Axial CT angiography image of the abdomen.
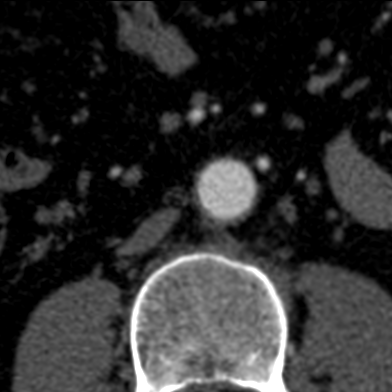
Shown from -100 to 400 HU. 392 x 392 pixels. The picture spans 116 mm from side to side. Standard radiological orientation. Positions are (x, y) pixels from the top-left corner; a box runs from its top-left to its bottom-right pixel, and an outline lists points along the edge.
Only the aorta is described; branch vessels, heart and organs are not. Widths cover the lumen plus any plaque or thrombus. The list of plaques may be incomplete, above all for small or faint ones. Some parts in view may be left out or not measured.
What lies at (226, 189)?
Contrast-filled lumen of the abdominal aorta.
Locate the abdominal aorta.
Outline (215, 162) (237, 162) (254, 183) (249, 204) (235, 216) (219, 218) (201, 202) (198, 184) (203, 172).
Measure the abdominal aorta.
Measuring 17 by 16 mm.
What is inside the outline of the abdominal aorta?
Contrast-filled lumen: about 240 HU.
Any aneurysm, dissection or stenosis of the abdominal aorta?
Single lumen, without aneurysm or stenosis.